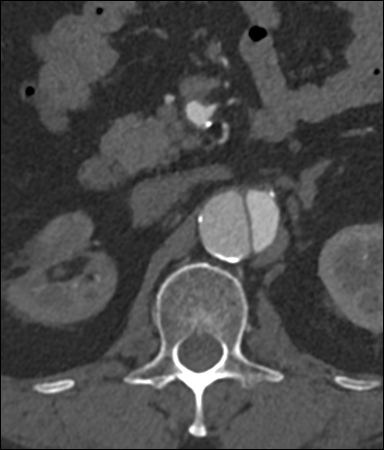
Transverse CT angiography image through the abdomen.
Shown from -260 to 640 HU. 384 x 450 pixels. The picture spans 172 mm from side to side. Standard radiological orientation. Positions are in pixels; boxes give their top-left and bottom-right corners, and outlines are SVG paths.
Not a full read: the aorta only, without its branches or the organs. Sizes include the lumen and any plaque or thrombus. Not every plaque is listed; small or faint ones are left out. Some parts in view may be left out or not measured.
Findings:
Abdominal aorta x1=198 y1=191 x2=278 y2=261: dissection, measuring 38 by 31 mm. True lumen: outline M248 191L264 192L278 209L275 236L268 246L257 252L252 248L251 218L246 206Z, along the left wall. False lumen: outline M228 191H235L242 197L246 219V255L240 252L225 254L204 243L201 237L200 224L204 221V207L213 197Z, along the right wall, about 260 HU. Wall calcification: (x=200, y=219), along the right wall; (x=232, y=260), on the right posterior side; (x=271, y=194), on the left anterior side.
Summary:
Dissection of the abdominal aorta. Aortic wall calcification.